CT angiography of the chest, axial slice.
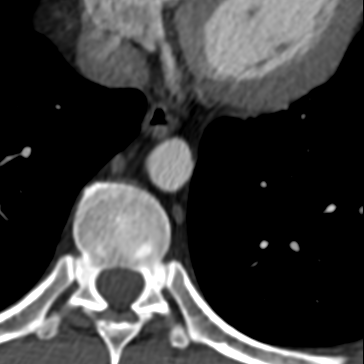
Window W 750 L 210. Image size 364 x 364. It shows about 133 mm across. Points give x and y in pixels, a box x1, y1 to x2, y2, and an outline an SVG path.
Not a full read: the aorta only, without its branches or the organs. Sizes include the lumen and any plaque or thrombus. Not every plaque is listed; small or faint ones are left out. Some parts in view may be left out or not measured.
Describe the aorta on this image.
Descending thoracic aorta: x1=149 y1=140 x2=190 y2=183
- finding: unremarkable
- size: 17 x 15 mm
- contrast-filled lumen: near 310 HU